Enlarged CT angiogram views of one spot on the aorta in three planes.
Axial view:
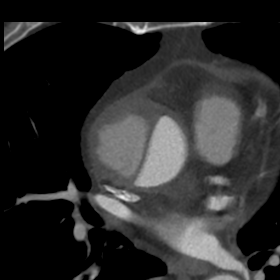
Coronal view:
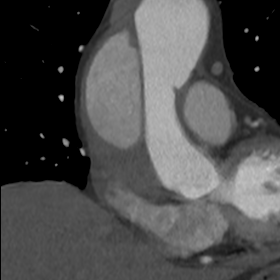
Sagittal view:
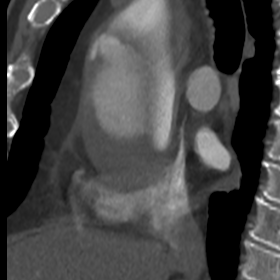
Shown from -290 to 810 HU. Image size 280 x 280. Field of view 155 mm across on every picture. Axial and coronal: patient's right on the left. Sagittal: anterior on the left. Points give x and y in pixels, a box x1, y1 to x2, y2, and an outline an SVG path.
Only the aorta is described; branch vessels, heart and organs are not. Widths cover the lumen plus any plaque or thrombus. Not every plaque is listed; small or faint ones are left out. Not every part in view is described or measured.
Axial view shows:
[{"segment": "ascending aorta", "location": "x1=91 y1=98 x2=186 y2=187", "finding": "dissection, with two lumens", "size": "56 x 44 mm", "true lumen": "(x=166, y=153), on the left posterior side", "false lumen": "(x=121, y=146), on the right side, about 240 HU", "non-calcified wall material": "outline M123 98L141 99L152 104L162 114L153 126L148 138L144 159L140 164L148 127L139 115L128 114L118 122L105 125L104 130L98 132L99 145L96 153L99 160L92 148L91 130L97 115L108 104Z, on the right anterior side, near 50 HU"},
{"segment": "descending thoracic aorta", "location": "x1=209 y1=275 x2=237 y2=279", "finding": "single lumen, without aneurysm or stenosis", "size": "partly outside the picture"}]
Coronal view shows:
[{"segment": "ascending aorta", "location": "x1=85 y1=0 x2=212 y2=187", "finding": "dissected, with a true and a false lumen", "size": "greatest width here about 49 mm", "true lumen": "(x=171, y=35)", "false lumen": "(x=113, y=94), about 280 HU", "non-calcified wall material": "(x=127, y=166)"}]
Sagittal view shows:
[{"segment": "ascending aorta", "location": "x1=84 y1=0 x2=175 y2=184", "finding": "dissection, with two lumens", "size": "up to about 45 mm wide on this picture", "true lumen": "(x=146, y=19); (x=164, y=94)", "false lumen": "(x=116, y=91), about 280 HU", "non-calcified wall material": "(x=126, y=160)"}]
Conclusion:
Dissection of the ascending aorta. The ascending aorta is involved: Stanford type A.